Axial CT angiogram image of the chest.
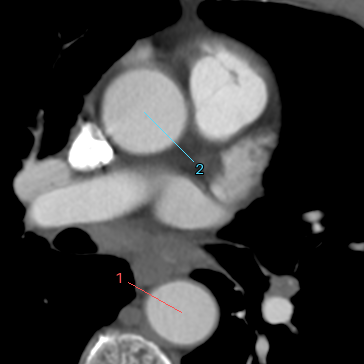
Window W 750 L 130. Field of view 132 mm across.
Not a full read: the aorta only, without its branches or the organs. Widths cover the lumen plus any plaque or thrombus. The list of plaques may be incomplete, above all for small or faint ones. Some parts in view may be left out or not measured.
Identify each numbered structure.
1. Patent lumen of the descending thoracic aorta.
2. Patent lumen of the ascending aorta.
No aneurysm, dissection or stenosis here.